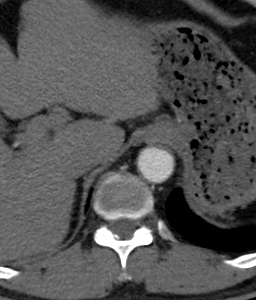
Transverse CT angiogram image through the aorta.
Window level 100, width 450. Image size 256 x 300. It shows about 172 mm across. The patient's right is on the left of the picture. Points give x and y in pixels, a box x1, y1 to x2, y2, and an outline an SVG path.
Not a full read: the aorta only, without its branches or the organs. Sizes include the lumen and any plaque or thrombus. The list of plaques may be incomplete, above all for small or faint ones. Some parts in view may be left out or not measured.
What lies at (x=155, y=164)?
Contrast-filled lumen of the aorta.
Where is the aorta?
x1=138 y1=148 x2=172 y2=181.
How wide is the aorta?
About 23 mm across.
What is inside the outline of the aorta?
Contrast-filled lumen: near 200 HU.
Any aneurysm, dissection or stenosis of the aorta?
Single lumen, without aneurysm or stenosis.